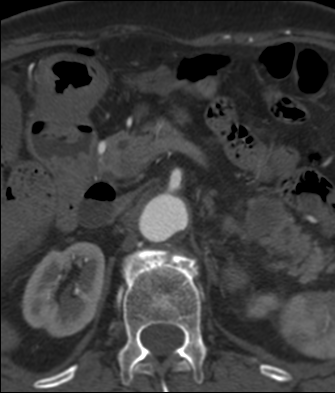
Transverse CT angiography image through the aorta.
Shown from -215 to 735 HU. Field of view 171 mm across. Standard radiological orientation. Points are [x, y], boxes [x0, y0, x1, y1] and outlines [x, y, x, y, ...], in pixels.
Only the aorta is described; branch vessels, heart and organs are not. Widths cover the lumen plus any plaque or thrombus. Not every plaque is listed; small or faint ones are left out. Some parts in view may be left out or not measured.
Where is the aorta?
[139, 191, 188, 241].
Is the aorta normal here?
Single lumen, without aneurysm or stenosis.
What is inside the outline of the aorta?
Lumen: about 430 HU.
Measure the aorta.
Short axis about 22 mm (oblique cut).